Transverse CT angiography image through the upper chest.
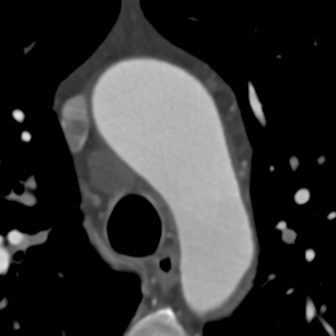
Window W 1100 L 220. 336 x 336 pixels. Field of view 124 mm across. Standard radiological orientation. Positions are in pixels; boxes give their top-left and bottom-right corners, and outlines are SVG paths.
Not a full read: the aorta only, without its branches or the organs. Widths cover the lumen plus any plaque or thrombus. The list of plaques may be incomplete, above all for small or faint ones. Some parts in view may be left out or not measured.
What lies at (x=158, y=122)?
Contrast-filled lumen of the aortic arch.
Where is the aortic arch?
Outline M124 61L170 64L190 75L205 90L216 110L252 242L248 277L235 300L224 308L197 309L186 298L182 284V245L173 209L162 193L110 145L97 126L94 116L95 87L110 68Z.
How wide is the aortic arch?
Cut lengthwise, about 39 mm wide.
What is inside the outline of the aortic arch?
Contrast-filled lumen: near 440 HU. Non-calcified wall material: (x=232, y=297).
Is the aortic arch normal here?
Mildly dilated; no dissection or stenosis.